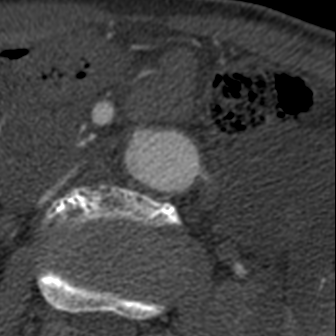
Axial CT angiogram image of the abdomen.
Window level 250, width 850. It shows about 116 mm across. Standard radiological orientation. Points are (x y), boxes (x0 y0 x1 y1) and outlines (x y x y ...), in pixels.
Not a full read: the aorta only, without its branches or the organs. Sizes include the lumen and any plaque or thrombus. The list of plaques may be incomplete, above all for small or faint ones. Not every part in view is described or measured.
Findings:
Abdominal aorta (125 125 200 191): not aneurysmal, dissected or narrowed, short axis about 22 mm (oblique cut).
Summary:
No aneurysm, dissection or stenosis here.